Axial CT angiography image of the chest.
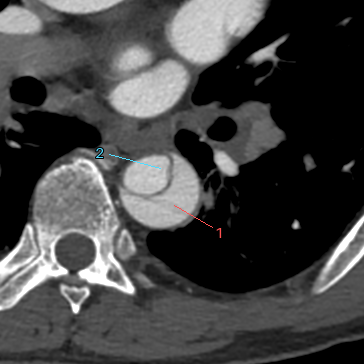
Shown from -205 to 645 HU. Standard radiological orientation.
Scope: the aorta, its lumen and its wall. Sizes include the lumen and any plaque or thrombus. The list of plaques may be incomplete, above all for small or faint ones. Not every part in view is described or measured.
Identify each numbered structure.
1. False lumen of the descending thoracic aorta.
2. True lumen of the descending thoracic aorta.
Dissection of the descending thoracic aorta.